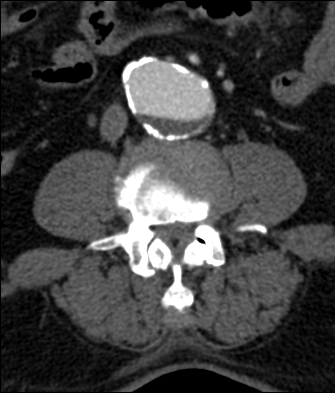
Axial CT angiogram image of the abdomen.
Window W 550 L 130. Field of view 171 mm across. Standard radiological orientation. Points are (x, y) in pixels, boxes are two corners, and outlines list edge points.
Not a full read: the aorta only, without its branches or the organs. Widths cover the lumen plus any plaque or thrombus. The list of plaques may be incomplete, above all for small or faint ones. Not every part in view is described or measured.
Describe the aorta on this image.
Abdominal aorta: (122, 56)-(214, 139)
- finding: aneurysmal
- size: about 38 mm wide, cut at a slant
- lumen: outline (161, 62) (167, 62) (179, 75) (192, 77) (195, 74) (200, 77) (198, 87) (209, 89) (214, 110) (201, 118) (187, 121) (139, 113) (128, 81) (141, 67), about 240 HU
- non-calcified wall material: outline (142, 114) (186, 122) (201, 119) (207, 114) (210, 119) (195, 134) (164, 135) (147, 122) (143, 122) (140, 118), on the posterior side, near 30 HU
- wall calcification: (142, 61), on the right anterior side; (149, 129), along the posterior wall; (182, 69), along the left anterior wall; (205, 84), along the left wall